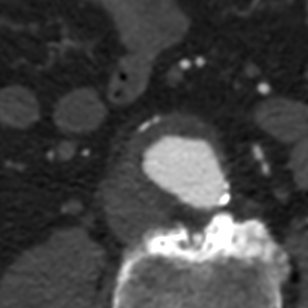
CT angiography of the abdomen, axial slice.
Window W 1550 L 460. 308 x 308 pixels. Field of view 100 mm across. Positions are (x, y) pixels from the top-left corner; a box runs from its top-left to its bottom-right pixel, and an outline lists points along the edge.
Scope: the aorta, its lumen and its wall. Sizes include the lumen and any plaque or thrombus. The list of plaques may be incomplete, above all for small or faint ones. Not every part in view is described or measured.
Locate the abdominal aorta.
(130, 113)-(230, 209).
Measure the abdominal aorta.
Measuring 36 by 29 mm.
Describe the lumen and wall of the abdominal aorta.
Contrast-filled lumen: outline (163, 136) (205, 140) (212, 147) (224, 173) (222, 192) (212, 198) (214, 207) (199, 209) (182, 203) (177, 195) (161, 188) (145, 174) (145, 150), near 860 HU. Non-calcified wall material: (180, 125), on the right anterior side. Wall calcification: (225, 198), along the left posterior wall.
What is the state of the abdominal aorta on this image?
Aneurysm.